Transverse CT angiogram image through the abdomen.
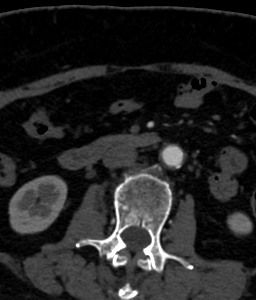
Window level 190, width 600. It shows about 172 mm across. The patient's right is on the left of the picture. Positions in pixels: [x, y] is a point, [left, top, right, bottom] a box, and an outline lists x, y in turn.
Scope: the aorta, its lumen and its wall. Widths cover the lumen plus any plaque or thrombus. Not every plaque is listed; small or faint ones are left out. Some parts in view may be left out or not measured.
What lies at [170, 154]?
Patent lumen of the abdominal aorta.
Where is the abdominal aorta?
Outline [168, 147, 177, 147, 181, 152, 181, 159, 176, 164, 168, 164, 164, 160, 163, 151].
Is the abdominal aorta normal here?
Not aneurysmal, dissected or narrowed.
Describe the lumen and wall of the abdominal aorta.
Patent lumen: near 290 HU.
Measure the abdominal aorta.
Measuring 13 by 12 mm.